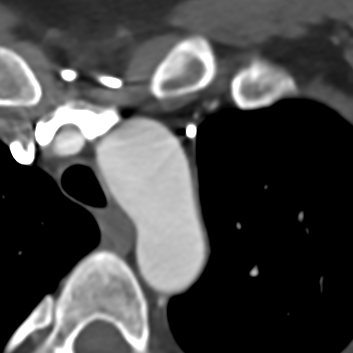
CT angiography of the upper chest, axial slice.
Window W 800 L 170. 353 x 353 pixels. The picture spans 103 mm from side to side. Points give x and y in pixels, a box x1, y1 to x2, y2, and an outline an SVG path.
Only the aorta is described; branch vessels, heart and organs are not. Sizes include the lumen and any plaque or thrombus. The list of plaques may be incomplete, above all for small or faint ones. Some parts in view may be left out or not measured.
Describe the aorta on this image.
[{"segment": "aortic arch", "location": "x1=99 y1=120 x2=201 y2=289", "finding": "not aneurysm-sized on this cut, with no dissection or stenosis", "size": "cut lengthwise, about 23 mm wide"}]